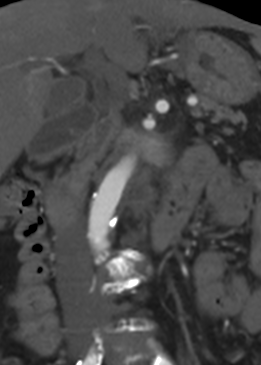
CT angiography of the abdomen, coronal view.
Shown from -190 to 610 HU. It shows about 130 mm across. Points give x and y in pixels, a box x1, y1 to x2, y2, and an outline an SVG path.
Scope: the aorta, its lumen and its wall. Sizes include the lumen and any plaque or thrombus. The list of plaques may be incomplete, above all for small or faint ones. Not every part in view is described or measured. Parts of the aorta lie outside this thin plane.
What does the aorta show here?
Abdominal aorta outline M126 156L135 157L132 170L117 203L119 207L114 211L111 219L118 221V224L114 232L106 236L109 244L106 248L107 252H96L87 237L93 194L99 189L106 173Z: no aneurysm, dissection or stenosis, up to about 12 mm wide on this picture. Calcified plaque: (x=95, y=195); (x=113, y=222).